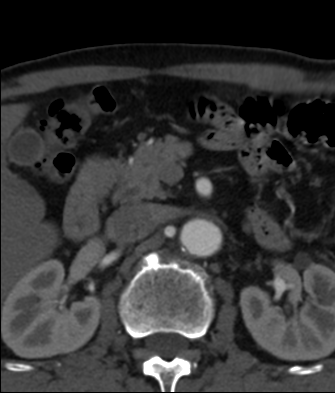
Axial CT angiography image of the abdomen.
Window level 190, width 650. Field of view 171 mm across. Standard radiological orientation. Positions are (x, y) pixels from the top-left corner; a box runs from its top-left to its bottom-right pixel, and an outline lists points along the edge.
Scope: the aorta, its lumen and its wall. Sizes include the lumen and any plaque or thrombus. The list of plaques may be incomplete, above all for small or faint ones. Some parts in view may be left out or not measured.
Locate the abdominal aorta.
Outline (193, 219) (211, 221) (220, 230) (220, 244) (213, 253) (190, 257) (179, 249) (178, 233).
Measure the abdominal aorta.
Measuring 23 by 20 mm.
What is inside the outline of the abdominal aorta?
Contrast-filled lumen: near 280 HU.
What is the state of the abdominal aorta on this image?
No aneurysm, dissection or stenosis.